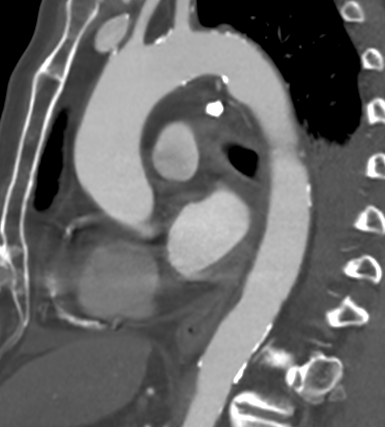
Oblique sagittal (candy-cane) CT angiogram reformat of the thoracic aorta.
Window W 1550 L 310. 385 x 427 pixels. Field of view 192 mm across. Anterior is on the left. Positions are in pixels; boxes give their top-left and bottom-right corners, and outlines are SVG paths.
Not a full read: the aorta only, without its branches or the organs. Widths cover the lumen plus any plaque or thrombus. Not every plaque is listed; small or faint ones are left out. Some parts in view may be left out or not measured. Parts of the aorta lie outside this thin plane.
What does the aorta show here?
[{"segment": "aorta from the ascending part to the descending thoracic part", "location": "x1=74 y1=24 x2=311 y2=426", "finding": "no aneurysm, dissection or stenosis", "size": "up to about 32 mm wide on this picture", "non-calcified wall material": "outline M239 289L242 290L240 300L237 303H231V299L235 297Z, about 70 HU", "calcified plaque": "(x=158, y=41); (x=200, y=363); (x=219, y=410); (x=225, y=79); (x=239, y=374); (x=307, y=188)"}]